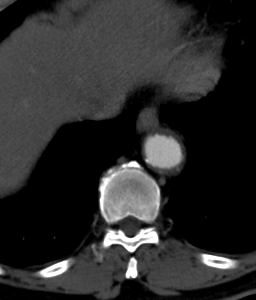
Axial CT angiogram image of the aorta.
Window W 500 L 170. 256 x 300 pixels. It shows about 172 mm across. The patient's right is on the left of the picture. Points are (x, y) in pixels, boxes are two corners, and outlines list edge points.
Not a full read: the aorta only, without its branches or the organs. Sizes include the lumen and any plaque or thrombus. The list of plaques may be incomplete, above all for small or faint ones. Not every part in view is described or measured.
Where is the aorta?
(142, 129)-(184, 171).
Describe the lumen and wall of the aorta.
Patent lumen: outline (156, 134) (167, 138) (170, 137) (178, 144) (181, 156) (179, 161) (174, 165) (160, 167) (148, 162) (145, 145) (148, 138), about 250 HU. Non-calcified wall material: outline (158, 129) (171, 130) (181, 138) (184, 145) (183, 156) (179, 144) (172, 137) (156, 133) (153, 136) (148, 135), along the left anterior wall, about 30 HU.
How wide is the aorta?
29 x 29 mm.
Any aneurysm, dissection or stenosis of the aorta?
Single lumen, without aneurysm or stenosis.